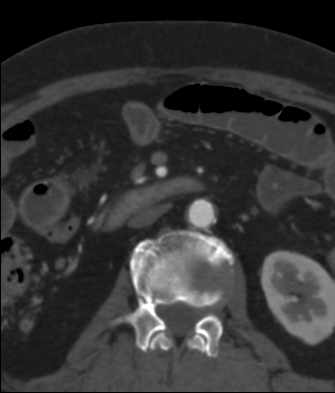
CT angiography of the abdomen, axial slice.
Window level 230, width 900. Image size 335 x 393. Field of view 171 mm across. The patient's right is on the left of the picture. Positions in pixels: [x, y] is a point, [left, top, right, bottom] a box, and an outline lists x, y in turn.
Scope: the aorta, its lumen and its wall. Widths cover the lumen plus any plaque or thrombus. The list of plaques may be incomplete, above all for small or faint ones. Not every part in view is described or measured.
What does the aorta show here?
[{"segment": "abdominal aorta", "location": "[187, 199, 213, 227]", "finding": "no aneurysm, dissection or stenosis", "size": "about 15 mm across", "lumen": "[202, 215]"}]